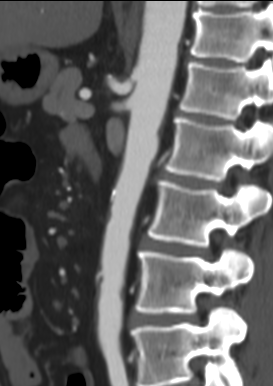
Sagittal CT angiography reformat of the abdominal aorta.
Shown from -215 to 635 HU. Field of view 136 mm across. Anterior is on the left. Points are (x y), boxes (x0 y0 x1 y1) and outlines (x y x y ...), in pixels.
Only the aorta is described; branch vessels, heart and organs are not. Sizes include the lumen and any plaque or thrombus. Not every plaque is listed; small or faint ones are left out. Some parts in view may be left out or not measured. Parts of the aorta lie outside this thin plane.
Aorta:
Aorta from the diaphragm to the abdominal part outline (146 1 186 4 176 66 157 130 157 151 129 232 119 293 118 356 102 351 98 337 103 230 126 149 132 73): not aneurysmal, dissected or narrowed, greatest width here about 20 mm. Calcified plaque: (114 192).
Summary:
No aneurysm, dissection or stenosis here. Atherosclerosis, with aortic wall calcification.